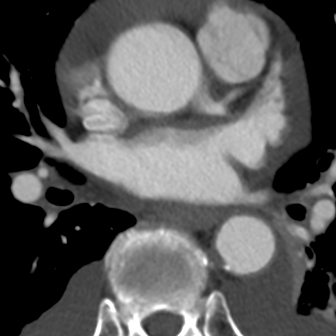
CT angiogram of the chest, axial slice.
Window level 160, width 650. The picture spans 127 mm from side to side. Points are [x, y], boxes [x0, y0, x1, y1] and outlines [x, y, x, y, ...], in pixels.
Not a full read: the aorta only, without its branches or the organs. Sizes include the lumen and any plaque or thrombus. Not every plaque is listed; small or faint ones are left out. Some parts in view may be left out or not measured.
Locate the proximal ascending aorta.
[97, 21, 200, 118].
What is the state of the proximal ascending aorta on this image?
Borderline calibre; not dissected or narrowed.
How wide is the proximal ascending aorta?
About 39 mm across.
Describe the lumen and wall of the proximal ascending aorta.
Contrast-filled lumen: near 310 HU.
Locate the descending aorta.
[217, 218, 273, 272].
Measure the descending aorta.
Measuring 22 by 21 mm.
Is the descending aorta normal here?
Not aneurysmal, dissected or narrowed.
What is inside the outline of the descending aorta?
Contrast-filled lumen: near 300 HU.